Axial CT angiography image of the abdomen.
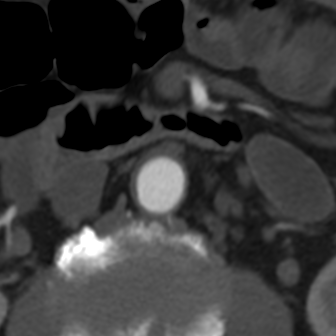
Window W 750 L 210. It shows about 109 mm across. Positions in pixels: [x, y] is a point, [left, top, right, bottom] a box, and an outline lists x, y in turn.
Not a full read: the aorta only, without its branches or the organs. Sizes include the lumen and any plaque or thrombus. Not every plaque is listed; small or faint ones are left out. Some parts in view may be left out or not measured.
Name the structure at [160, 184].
Patent lumen of the abdominal aorta.
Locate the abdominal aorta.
[137, 158, 184, 213].
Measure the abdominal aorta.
Measuring 18 by 16 mm.
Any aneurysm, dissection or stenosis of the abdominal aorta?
Single lumen, without aneurysm or stenosis.
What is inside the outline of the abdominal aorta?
Patent lumen: about 380 HU.